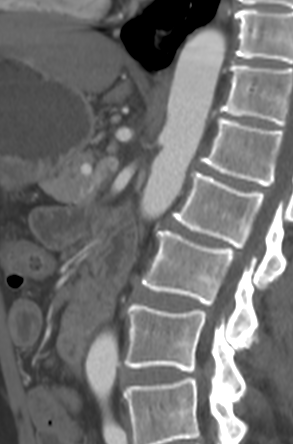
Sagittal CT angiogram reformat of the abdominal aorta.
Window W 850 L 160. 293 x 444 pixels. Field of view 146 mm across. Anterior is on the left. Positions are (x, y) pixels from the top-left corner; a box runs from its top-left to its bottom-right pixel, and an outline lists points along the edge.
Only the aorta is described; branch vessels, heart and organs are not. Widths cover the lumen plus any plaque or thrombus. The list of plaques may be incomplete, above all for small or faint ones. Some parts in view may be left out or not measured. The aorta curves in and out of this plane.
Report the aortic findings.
Aorta from the diaphragm to the abdominal part outline (204, 31) (215, 31) (220, 34) (224, 44) (209, 108) (202, 124) (201, 135) (194, 153) (185, 166) (184, 177) (174, 198) (160, 213) (150, 215) (143, 210) (143, 196) (152, 173) (152, 165) (164, 148) (159, 142) (159, 137) (167, 125) (168, 102) (176, 67) (186, 44): normal, greatest width here about 20 mm.
Abdominal aorta outline (101, 336) (111, 336) (114, 339) (117, 355) (113, 381) (108, 390) (95, 390) (87, 373) (88, 354) (95, 341): normal, greatest width here about 14 mm.